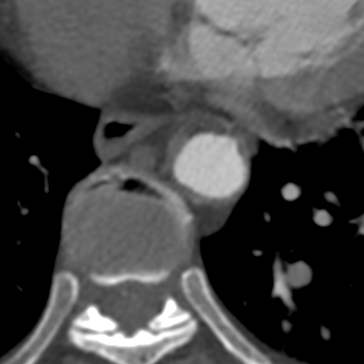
Axial CT angiogram image of the chest.
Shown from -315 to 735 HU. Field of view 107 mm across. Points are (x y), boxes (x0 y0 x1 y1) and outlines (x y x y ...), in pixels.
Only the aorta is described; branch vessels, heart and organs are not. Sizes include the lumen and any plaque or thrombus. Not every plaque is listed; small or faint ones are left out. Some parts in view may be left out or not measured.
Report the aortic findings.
Descending aorta: (173 134 245 199)
- finding: not aneurysmal, dissected or narrowed
- size: diameter about 20 mm